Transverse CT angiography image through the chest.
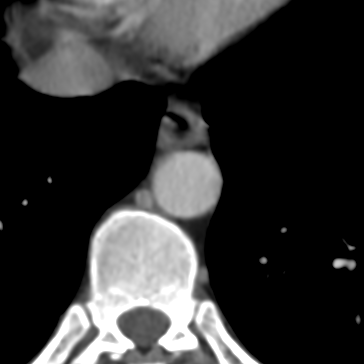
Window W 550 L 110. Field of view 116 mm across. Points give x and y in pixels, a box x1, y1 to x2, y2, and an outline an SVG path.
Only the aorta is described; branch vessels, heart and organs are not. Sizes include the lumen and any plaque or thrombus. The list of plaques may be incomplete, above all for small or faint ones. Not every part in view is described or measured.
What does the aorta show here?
[{"segment": "descending thoracic aorta", "location": "x1=153 y1=152 x2=219 y2=217", "finding": "normal", "size": "22 x 21 mm", "lumen": "near 210 HU"}]